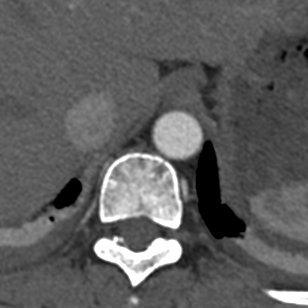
Axial CT angiogram image of the aorta.
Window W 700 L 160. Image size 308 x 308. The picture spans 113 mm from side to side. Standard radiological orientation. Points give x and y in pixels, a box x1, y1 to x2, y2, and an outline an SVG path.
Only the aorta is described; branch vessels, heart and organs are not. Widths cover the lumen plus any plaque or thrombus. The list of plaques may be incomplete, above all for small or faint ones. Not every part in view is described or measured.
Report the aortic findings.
Aorta x1=154 y1=113 x2=200 y2=157: no aneurysm, dissection or stenosis, diameter about 17 mm.